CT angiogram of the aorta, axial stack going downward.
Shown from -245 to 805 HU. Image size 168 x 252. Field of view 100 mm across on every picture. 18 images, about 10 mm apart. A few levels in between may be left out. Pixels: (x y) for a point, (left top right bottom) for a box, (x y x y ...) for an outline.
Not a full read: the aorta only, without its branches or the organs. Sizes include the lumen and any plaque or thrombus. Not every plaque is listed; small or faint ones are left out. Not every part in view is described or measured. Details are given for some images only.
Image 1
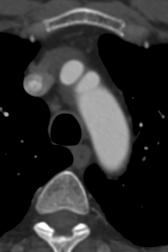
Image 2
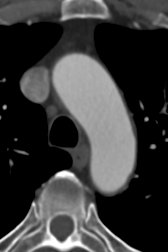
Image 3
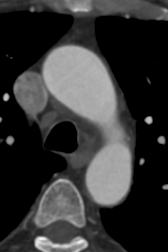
Image 2. Aortic arch outline (69 54 86 55 103 67 118 90 129 118 132 134 135 138 135 159 125 182 118 189 111 192 104 192 94 183 90 173 92 149 89 138 77 119 64 105 53 85 52 73 55 64 62 57): not aneurysmal, dissected or narrowed, cut lengthwise, about 31 mm wide.
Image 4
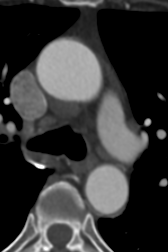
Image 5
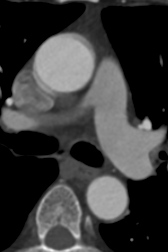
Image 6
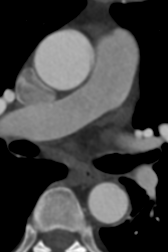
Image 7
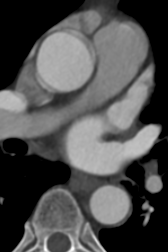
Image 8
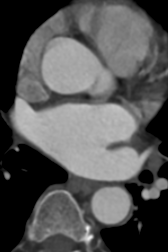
Image 8. Proximal ascending aorta (41 37 113 93): no dissection or stenosis seen; the true width is hard to judge on this cut, short axis about 31 mm (oblique cut). Descending thoracic aorta (92 187 129 223): no aneurysm, dissection or stenosis, diameter about 23 mm.
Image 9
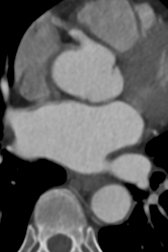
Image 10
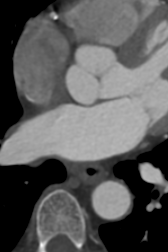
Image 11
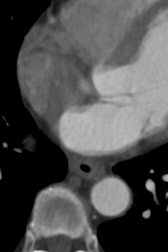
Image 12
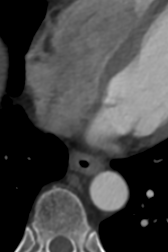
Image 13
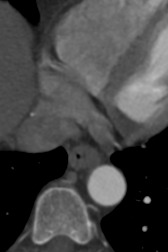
Image 12. Descending thoracic aorta (90 172 127 210): not aneurysmal, dissected or narrowed, measuring 24 by 22 mm.
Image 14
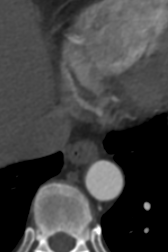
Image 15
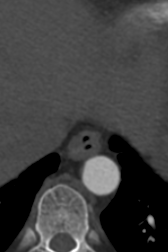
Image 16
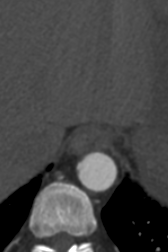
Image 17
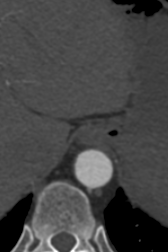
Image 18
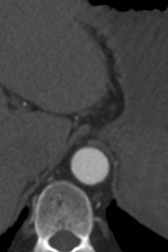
Image 14. Descending thoracic aorta (86 161 122 199): single lumen, without aneurysm or stenosis, about 23 mm across.
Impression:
Mild dilatation of the aortic arch, seen on image 3. Borderline calibre of the ascending aorta, seen from images 4 to 9. No dissection or stenosis on these images.